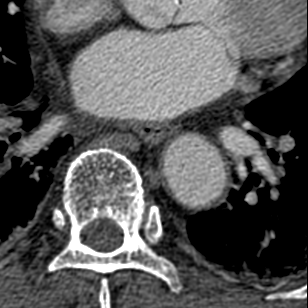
Transverse CT angiogram image through the chest.
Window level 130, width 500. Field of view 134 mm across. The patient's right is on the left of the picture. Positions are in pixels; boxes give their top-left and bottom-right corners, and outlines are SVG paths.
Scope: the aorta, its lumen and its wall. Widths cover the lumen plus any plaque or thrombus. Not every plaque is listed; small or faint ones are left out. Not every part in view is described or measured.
FINDINGS
Descending thoracic aorta x1=163 y1=134 x2=229 y2=207: single lumen, without aneurysm or stenosis, short axis about 27 mm (oblique cut). Non-calcified wall material: (x=220, y=199), on the left posterior side.
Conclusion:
No aneurysm, dissection or stenosis here. Non-calcified plaque or thrombus.